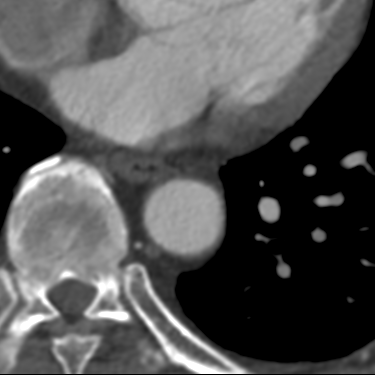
CT angiography of the chest, axial slice.
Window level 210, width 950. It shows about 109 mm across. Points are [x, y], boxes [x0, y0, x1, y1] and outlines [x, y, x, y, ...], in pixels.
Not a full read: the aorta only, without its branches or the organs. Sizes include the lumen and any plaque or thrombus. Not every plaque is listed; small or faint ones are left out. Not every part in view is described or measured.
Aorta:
Descending aorta [145, 179, 220, 254]: not aneurysmal, dissected or narrowed, about 22 mm across. Patent lumen: about 340 HU.
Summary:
No aneurysm, dissection or stenosis here.